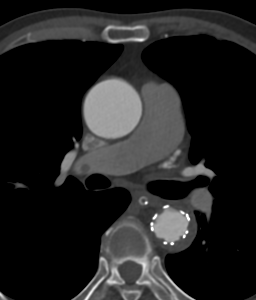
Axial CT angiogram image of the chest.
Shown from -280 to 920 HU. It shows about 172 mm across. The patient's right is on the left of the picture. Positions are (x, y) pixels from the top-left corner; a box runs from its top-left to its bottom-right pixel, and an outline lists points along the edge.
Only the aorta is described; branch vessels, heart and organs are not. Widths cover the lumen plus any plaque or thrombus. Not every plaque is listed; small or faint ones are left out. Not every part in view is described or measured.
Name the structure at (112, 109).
Patent lumen of the ascending aorta.
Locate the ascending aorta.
(83, 78)-(142, 138).
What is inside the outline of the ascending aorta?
Patent lumen: about 480 HU.
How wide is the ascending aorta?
About 40 mm across.
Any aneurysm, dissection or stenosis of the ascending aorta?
Wider than usual; no dissection or stenosis.
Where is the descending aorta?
(153, 206)-(196, 250).
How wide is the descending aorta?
About 30 mm across.
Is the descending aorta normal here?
Dissected, with a true and a false lumen.
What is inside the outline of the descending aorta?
True lumen: outline (171, 207) (177, 210) (180, 215) (184, 216) (188, 225) (186, 229) (183, 230) (178, 240) (170, 240) (167, 242) (166, 237) (159, 238) (155, 235) (156, 232) (153, 226) (155, 220) (159, 220) (158, 214) (163, 210) (169, 211), along the right anterior wall, about 480 HU. False lumen: (189, 238), on the left posterior side, near 50 HU. A stent is in place; its struts show as bright spots around the lumen.
The ascending aorta is spared here and on the rest of the scan: Stanford type B.